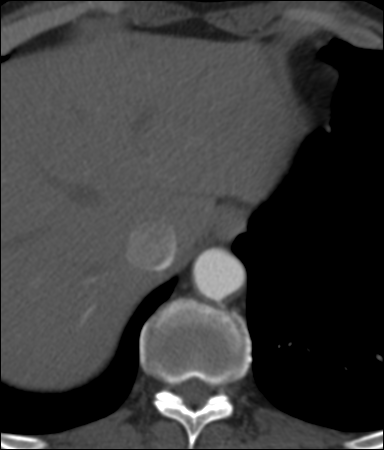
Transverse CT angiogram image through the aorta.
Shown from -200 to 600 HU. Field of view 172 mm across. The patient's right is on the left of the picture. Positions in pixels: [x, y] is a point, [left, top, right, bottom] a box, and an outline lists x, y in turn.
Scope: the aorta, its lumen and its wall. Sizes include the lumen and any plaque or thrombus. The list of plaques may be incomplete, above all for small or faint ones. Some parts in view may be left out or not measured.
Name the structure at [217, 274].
Contrast-filled lumen of the aorta.
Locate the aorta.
[194, 249, 245, 300].
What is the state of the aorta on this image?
Single lumen, without aneurysm or stenosis.
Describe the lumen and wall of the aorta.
Contrast-filled lumen: about 350 HU.
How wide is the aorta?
25 x 21 mm.